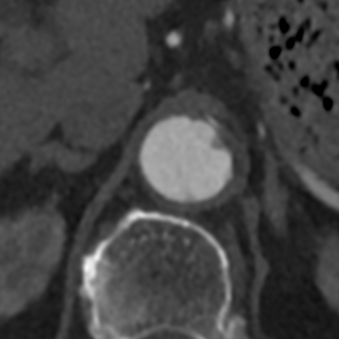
Transverse CT angiography image through the aorta.
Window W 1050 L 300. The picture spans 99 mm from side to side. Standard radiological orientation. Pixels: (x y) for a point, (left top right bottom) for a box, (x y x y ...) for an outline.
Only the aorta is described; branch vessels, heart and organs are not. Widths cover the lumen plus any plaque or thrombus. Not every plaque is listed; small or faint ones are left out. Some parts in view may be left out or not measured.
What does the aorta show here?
Aorta: (141 109 248 209)
- finding: wider than usual
- size: measuring 32 by 29 mm
- lumen: outline (169 116 187 116 212 125 213 144 229 153 232 176 215 196 180 202 166 198 147 181 141 168 141 146 147 133)
- non-calcified plaque or thrombus: (225 138), along the left wall, about 40 HU